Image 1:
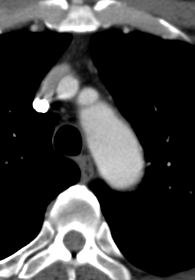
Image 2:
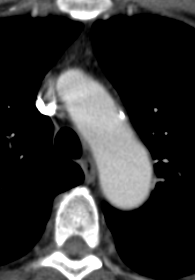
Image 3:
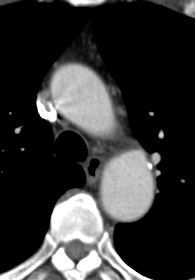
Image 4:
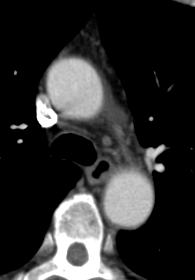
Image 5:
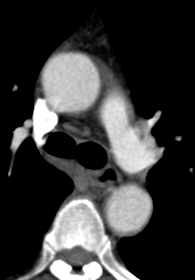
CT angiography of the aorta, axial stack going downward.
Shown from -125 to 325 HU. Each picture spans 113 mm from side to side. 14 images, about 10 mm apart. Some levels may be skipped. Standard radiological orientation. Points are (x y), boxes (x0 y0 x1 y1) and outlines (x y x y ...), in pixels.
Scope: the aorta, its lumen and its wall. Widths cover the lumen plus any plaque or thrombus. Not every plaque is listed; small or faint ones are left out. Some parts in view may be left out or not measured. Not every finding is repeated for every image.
Image 1. Aortic arch outline (89 90 96 92 96 101 106 105 111 110 130 131 139 147 141 158 140 175 126 187 115 187 110 183 101 174 92 155 87 132 82 124 81 112 83 105 79 101 79 96): single lumen, without aneurysm or stenosis, cut lengthwise, about 26 mm wide.
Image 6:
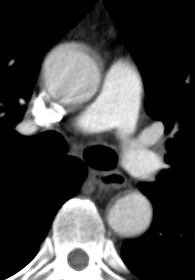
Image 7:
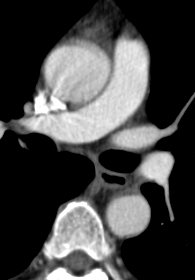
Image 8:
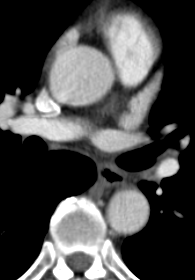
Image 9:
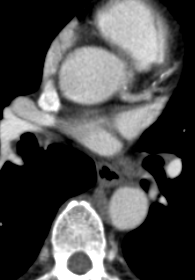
Image 7. Proximal ascending aorta (45 43 110 101): slightly wide (borderline), with no dissection or stenosis, measuring 38 by 34 mm. Descending aorta (105 192 149 236): no aneurysm, dissection or stenosis, about 26 mm across. Contrast-filled lumen: (128 215). Non-calcified plaque or thrombus: (124 194), along the right anterior wall.
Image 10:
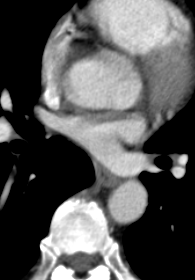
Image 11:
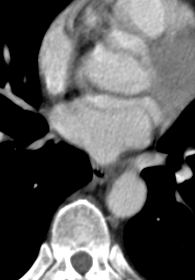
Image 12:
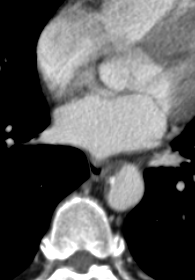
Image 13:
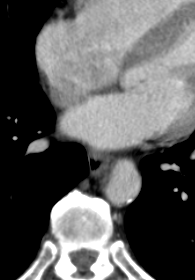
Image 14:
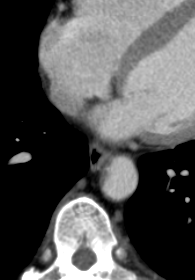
Image 10. Descending aorta (108 181 145 224): single lumen, without aneurysm or stenosis, 26 x 22 mm.
IMPRESSION
Mild dilatation of the descending aorta, seen on image 4. Borderline calibre of the proximal ascending aorta, seen from images 7 to 8. No dissection or stenosis on these images. Atherosclerosis, with calcified plaque and non-calcified plaque or thrombus.